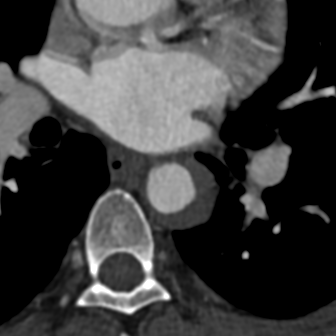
Axial CT angiogram image of the chest.
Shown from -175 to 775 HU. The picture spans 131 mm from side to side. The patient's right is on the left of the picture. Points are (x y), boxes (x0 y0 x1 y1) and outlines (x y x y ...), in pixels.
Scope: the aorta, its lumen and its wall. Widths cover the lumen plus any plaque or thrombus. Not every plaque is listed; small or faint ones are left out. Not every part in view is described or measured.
FINDINGS
Descending aorta (145 157 215 226): non-enhancing wall thickening beside the lumen, measuring 28 by 27 mm. Patent lumen: outline (173 162 189 172 194 197 174 213 161 213 147 197 148 173 158 165), on the right side, 50% of the cross-section, about 420 HU. Wall thickening: (203 199), along the left wall, about 60 HU.
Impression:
Non-enhancing wall thickening of the descending aorta.